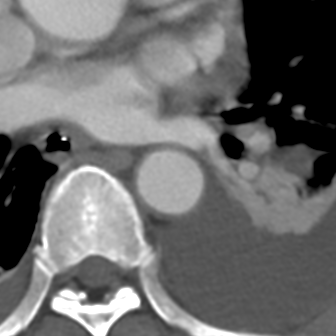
Transverse CT angiogram image through the chest.
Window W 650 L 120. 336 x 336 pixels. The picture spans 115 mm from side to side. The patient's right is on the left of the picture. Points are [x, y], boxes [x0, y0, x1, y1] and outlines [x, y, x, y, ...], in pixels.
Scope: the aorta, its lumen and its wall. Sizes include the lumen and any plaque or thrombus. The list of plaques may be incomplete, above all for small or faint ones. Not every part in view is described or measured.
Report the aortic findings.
Descending thoracic aorta outline [160, 150, 176, 150, 184, 154, 202, 174, 200, 196, 181, 213, 160, 211, 139, 194, 139, 168, 149, 154]: not aneurysmal, dissected or narrowed, diameter about 22 mm.